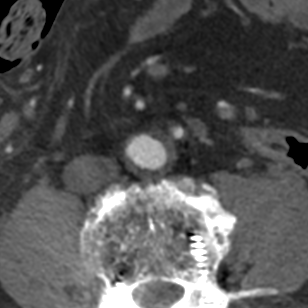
Axial CT angiogram image of the abdomen.
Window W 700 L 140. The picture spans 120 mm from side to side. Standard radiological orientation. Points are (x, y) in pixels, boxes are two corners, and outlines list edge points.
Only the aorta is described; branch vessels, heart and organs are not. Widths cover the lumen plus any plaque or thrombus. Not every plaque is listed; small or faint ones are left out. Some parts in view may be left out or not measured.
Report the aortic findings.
Abdominal aorta (125, 131)-(176, 180): wall thickening from plaque or thrombus, without a tight stenosis, about 20 mm across. Contrast-filled lumen: outline (141, 136) (158, 141) (164, 149) (165, 159) (160, 166) (142, 167) (127, 154) (129, 144), 45% of the cross-section. Non-calcified plaque or thrombus: (158, 173), around most of the circumference.